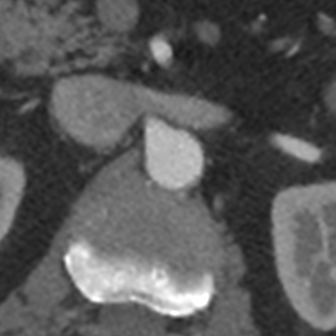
Transverse CT angiogram image through the aorta.
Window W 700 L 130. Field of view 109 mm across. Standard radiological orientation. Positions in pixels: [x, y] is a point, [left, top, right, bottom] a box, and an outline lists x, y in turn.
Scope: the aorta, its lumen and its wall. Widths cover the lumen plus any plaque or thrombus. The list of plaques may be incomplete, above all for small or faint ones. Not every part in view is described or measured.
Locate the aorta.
[147, 130, 200, 187].
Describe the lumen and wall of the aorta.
Lumen: near 280 HU.
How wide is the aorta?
About 18 mm across.
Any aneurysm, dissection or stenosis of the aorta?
No aneurysm, dissection or stenosis.